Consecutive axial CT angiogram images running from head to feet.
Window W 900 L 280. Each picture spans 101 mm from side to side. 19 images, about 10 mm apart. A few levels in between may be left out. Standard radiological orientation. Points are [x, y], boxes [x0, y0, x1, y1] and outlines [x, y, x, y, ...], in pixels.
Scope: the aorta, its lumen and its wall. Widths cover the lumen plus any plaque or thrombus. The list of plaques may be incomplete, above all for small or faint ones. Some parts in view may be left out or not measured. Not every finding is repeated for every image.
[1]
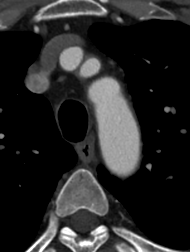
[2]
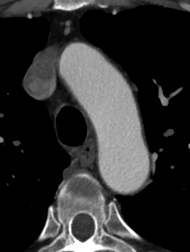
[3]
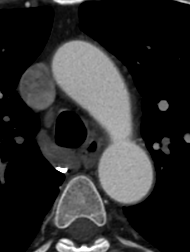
Image 1. Aortic arch [88, 78, 139, 174]: no aneurysm, dissection or stenosis, cut lengthwise, about 21 mm wide.
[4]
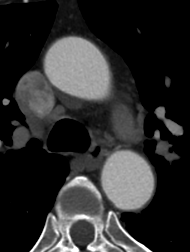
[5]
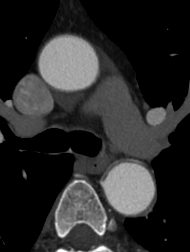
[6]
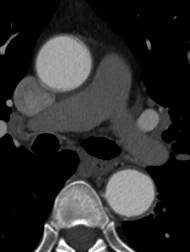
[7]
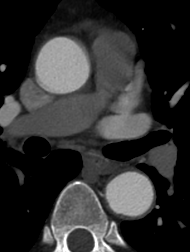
Image 4. Ascending aorta [44, 37, 109, 99]: no aneurysm, dissection or stenosis, about 30 mm wide, cut at a slant. Descending thoracic aorta [102, 150, 153, 209]: single lumen, without aneurysm or stenosis, diameter about 30 mm.
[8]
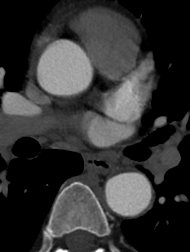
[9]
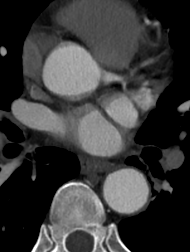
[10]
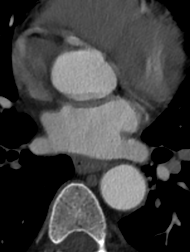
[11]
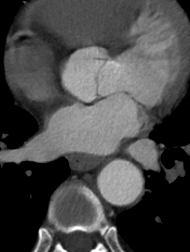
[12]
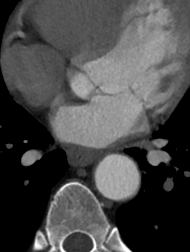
Image 10. Proximal ascending aorta [52, 49, 114, 100]: not aneurysmal, dissected or narrowed, short axis about 26 mm (oblique cut). Descending thoracic aorta [101, 165, 145, 209]: single lumen, without aneurysm or stenosis, measuring 24 by 24 mm.
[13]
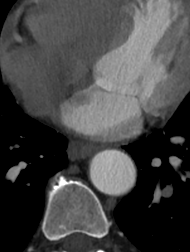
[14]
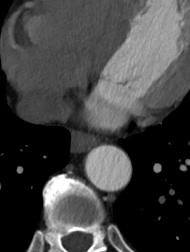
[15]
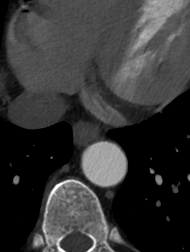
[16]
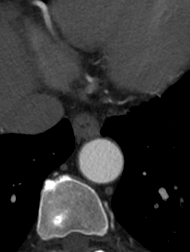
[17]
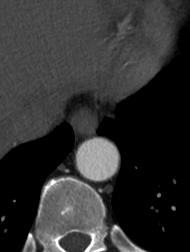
Image 13. Descending thoracic aorta [90, 150, 135, 194]: not aneurysmal, dissected or narrowed, about 24 mm across.
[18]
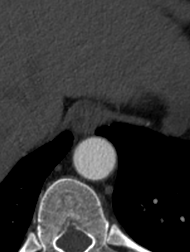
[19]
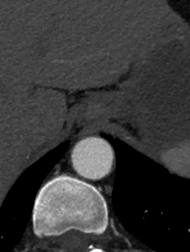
Image 18. Aorta [74, 137, 115, 179]: not aneurysmal, dissected or narrowed, diameter about 22 mm.
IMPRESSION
No aneurysm, dissection or stenosis on these images.